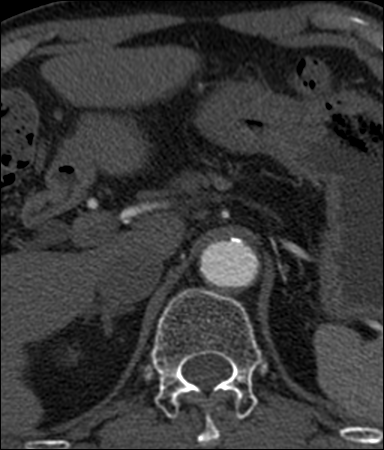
CT angiogram of the aorta, axial slice.
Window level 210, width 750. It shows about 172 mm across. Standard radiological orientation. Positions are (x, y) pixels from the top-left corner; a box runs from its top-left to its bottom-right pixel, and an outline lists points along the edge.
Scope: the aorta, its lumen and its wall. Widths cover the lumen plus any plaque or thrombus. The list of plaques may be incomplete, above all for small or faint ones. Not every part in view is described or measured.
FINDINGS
Aorta outline (225, 236) (244, 239) (255, 250) (258, 259) (257, 275) (252, 283) (236, 294) (220, 294) (214, 291) (200, 271) (201, 255) (207, 246) (219, 237): mild dilatation, about 26 mm across. Lumen: outline (237, 239) (241, 239) (242, 243) (251, 249) (257, 260) (252, 278) (242, 285) (217, 285) (209, 281) (201, 270) (201, 255) (216, 242) (223, 241) (230, 246) (239, 246). Non-calcified plaque or thrombus: (227, 290), along the posterior wall.
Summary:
Mild dilatation of the aorta. Atherosclerosis, with non-calcified plaque or thrombus.